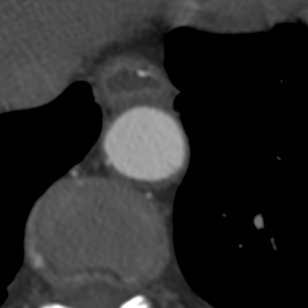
Transverse CT angiogram image through the chest.
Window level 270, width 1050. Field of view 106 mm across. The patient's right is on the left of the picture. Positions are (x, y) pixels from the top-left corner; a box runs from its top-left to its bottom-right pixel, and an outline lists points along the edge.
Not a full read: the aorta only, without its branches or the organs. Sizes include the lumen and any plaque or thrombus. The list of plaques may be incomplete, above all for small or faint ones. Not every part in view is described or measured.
Aorta:
Descending thoracic aorta (106, 108)-(182, 179): single lumen, without aneurysm or stenosis, 27 x 25 mm.
IMPRESSION
No aneurysm, dissection or stenosis here.